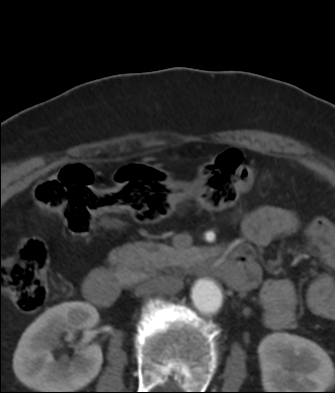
Transverse CT angiogram image through the abdomen.
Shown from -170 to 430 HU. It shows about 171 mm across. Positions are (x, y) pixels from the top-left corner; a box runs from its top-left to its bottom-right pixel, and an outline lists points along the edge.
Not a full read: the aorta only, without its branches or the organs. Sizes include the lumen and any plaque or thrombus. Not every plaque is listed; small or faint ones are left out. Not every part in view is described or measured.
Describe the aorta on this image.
Abdominal aorta: (193, 279)-(223, 311)
- finding: no aneurysm, dissection or stenosis
- size: about 17 mm across